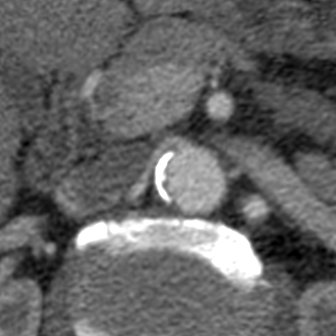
Transverse CT angiogram image through the abdomen.
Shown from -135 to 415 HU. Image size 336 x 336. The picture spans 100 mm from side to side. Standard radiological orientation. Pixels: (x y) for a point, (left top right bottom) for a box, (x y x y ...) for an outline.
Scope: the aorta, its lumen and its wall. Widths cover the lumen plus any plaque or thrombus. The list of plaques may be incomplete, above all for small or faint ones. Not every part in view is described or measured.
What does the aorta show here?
Abdominal aorta: outline (176 148 205 154 217 161 224 175 224 189 210 210 185 212 178 205 164 203 157 193 153 166 162 152)
- finding: no aneurysm, dissection or stenosis
- size: 22 x 18 mm
- contrast-filled lumen: outline (179 148 212 157 223 174 222 195 210 210 185 212 168 188), about 220 HU
- wall calcification: (162 164), along the right wall